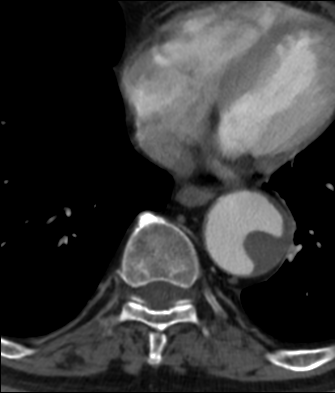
Axial CT angiogram image of the chest.
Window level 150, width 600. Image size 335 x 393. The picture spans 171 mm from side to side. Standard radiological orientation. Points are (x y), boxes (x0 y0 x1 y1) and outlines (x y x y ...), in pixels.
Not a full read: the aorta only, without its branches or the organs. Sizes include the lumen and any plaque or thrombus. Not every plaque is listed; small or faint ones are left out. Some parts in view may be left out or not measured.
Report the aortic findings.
[{"segment": "descending thoracic aorta", "location": "outline (245 190 259 191 273 197 289 215 292 229 290 249 286 257 273 270 253 277 245 277 225 270 212 257 206 238 208 215 217 202 227 195)", "finding": "aneurysm", "size": "about 45 mm across", "contrast-filled lumen": "(234 218), on the right anterior side, about 230 HU", "non-calcified wall material": "outline (258 191 273 197 286 210 290 218 292 238 286 257 273 270 248 277 247 274 252 271 253 264 242 246 245 236 256 229 275 236 282 233 282 218 264 197 257 194), along the left posterior wall"}]